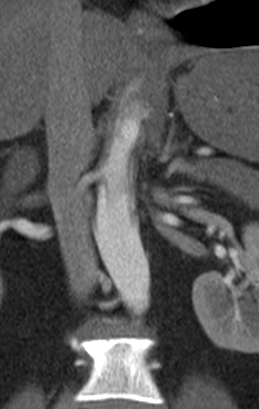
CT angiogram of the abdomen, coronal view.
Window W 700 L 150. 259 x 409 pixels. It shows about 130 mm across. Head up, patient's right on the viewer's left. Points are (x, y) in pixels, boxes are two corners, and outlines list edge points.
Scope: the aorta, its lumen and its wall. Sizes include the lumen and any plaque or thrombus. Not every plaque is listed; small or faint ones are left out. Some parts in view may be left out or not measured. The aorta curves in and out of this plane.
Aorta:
Abdominal aorta outline (130, 103) (138, 103) (143, 111) (147, 111) (139, 123) (140, 135) (129, 149) (127, 158) (127, 172) (131, 176) (128, 192) (134, 199) (132, 212) (148, 268) (147, 305) (140, 310) (132, 310) (122, 299) (102, 259) (94, 231) (101, 178) (88, 177) (104, 167) (116, 123): dissected, though this cut is not the best view of it, cut off-center by this plane. True lumen: outline (120, 116) (123, 118) (120, 126) (122, 129) (119, 136) (120, 142) (130, 147) (124, 166) (126, 181) (122, 183) (122, 190) (110, 195) (104, 187) (105, 181) (101, 178) (100, 171) (108, 159) (113, 136) (117, 132) (116, 123), about 250 HU. False lumen: (95, 175); (121, 248); (131, 127).
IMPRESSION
Dissection of the abdominal aorta is only partly shown here.